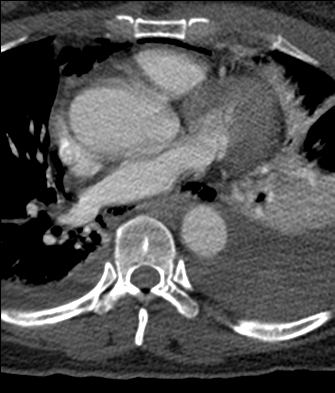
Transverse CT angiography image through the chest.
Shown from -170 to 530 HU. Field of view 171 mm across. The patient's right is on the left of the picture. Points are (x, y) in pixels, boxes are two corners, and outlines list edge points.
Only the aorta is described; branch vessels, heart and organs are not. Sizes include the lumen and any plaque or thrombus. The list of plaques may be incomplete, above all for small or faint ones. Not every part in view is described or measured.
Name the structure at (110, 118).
Patent lumen of the proximal ascending aorta.
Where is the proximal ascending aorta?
Outline (101, 89) (119, 89) (149, 100) (160, 100) (163, 102) (161, 112) (176, 122) (173, 137) (159, 151) (128, 151) (124, 146) (116, 150) (92, 150) (77, 138) (72, 129) (71, 107) (78, 96) (88, 90).
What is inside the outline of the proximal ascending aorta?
Patent lumen: about 280 HU.
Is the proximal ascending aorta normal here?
Single lumen, without aneurysm or stenosis.
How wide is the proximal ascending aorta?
Seen along its length, about 31 mm in width.
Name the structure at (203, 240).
Patent lumen of the descending thoracic aorta.
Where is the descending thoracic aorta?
Outline (198, 206) (211, 207) (223, 220) (226, 227) (226, 241) (223, 247) (211, 256) (195, 252) (187, 245) (182, 236) (185, 215) (192, 208).
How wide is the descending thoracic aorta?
Measuring 26 by 22 mm.
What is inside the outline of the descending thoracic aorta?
Patent lumen: about 260 HU.
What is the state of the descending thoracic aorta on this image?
Not aneurysmal, dissected or narrowed.